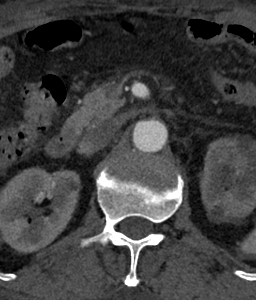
Axial CT angiography image of the aorta.
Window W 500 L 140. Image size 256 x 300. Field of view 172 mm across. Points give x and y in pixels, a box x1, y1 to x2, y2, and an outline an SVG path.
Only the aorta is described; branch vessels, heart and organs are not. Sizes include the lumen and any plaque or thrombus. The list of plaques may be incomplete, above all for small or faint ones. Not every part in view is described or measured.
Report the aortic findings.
Aorta outline M150 120H157L165 127L166 139L160 149L156 151H143L135 145L133 141V132L139 121Z: no aneurysm, dissection or stenosis, about 22 mm across. Contrast-filled lumen: near 230 HU.